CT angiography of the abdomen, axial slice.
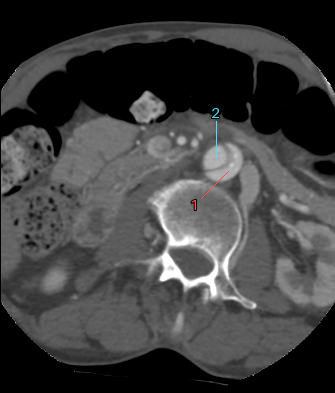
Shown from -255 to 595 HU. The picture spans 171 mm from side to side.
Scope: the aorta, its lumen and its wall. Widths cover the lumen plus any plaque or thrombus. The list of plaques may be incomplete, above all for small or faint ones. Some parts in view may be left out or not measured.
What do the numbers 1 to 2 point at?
1. False lumen of the abdominal aorta.
2. True lumen of the abdominal aorta.
Dissection of the abdominal aorta.